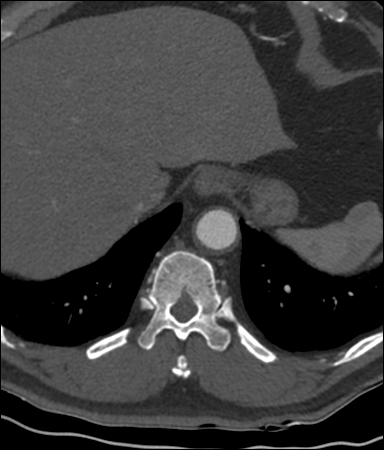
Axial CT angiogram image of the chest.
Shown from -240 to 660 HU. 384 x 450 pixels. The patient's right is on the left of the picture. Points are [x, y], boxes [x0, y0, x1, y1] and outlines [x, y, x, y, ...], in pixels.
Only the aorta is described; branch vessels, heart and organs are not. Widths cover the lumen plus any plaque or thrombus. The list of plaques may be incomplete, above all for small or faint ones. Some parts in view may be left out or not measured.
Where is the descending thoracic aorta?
[195, 212, 234, 252].
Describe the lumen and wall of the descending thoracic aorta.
Lumen: near 320 HU. Non-calcified wall material: outline [195, 233, 207, 246, 224, 249, 220, 252, 204, 251, 197, 244], along the right posterior wall, about 30 HU.
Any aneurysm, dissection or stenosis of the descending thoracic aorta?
Not aneurysmal, dissected or narrowed.